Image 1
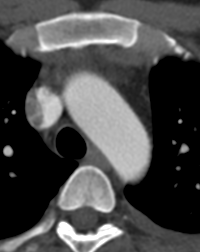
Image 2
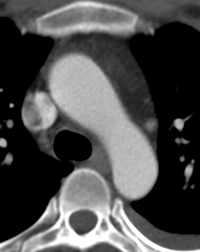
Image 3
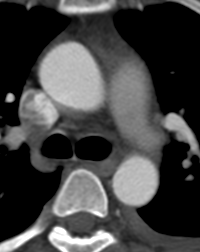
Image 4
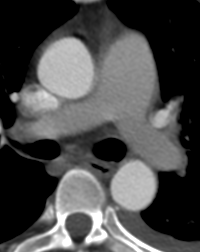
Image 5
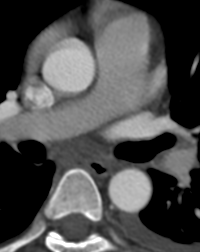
Consecutive axial CT angiography images running from head to feet.
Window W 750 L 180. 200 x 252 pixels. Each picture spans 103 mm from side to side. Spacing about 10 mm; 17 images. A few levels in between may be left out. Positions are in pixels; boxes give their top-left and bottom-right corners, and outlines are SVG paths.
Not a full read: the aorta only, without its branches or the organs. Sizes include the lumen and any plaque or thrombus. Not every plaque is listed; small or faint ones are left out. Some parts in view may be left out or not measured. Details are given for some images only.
Image 3. Ascending aorta outline M69 43L78 44L92 59L97 69L100 83L98 102L87 109L56 101L44 89L42 83L44 60L57 47Z: single lumen, without aneurysm or stenosis, about 32 mm across. Descending thoracic aorta outline M131 158H141L147 161L153 167L156 178L153 192L142 203L124 201L116 193L114 187L116 173Z: unremarkable, 24 x 21 mm.
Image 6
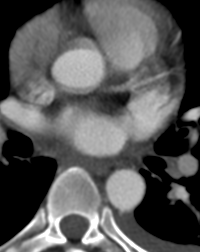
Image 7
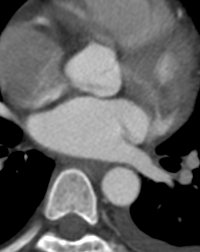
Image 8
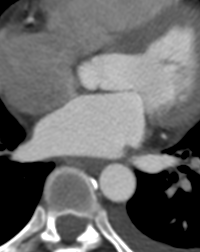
Image 7. Proximal ascending aorta outline M90 46L107 48L114 55L119 69V85L114 93L98 96L91 90L81 88L67 74V65Z: unremarkable, about 24 mm wide, cut at a slant. Descending thoracic aorta outline M118 167H128L134 170L141 180L139 196L128 204L115 203L104 190V181L107 175Z: unremarkable, about 20 mm across.
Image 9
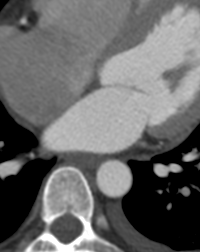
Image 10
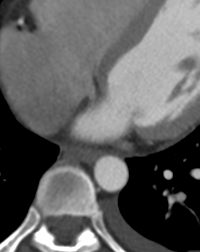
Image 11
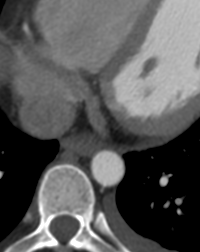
Image 10. Descending thoracic aorta outline M107 154L119 155L127 162L130 169L127 183L119 190L107 191L95 183L93 177L95 162Z: normal, 20 x 20 mm.
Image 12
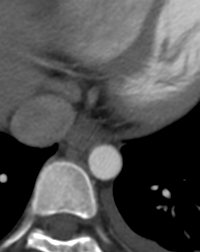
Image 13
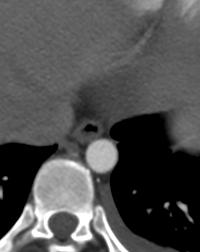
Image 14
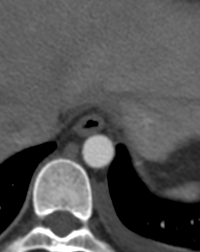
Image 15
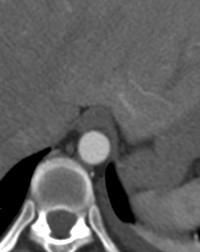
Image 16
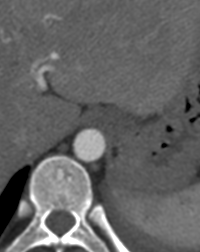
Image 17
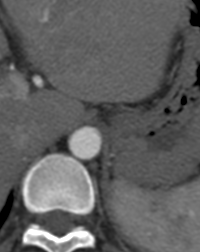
Image 13. Descending thoracic aorta outline M97 141L110 142L118 152L117 162L110 169H94L87 160V151Z: unremarkable, 16 x 15 mm.
Summary:
No aneurysm, dissection or stenosis on these images.